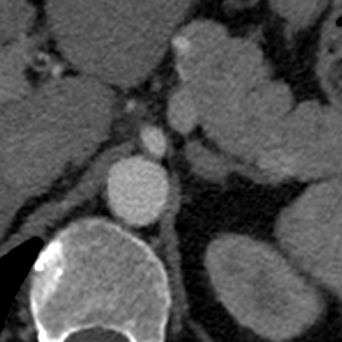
Axial CT angiography image of the aorta.
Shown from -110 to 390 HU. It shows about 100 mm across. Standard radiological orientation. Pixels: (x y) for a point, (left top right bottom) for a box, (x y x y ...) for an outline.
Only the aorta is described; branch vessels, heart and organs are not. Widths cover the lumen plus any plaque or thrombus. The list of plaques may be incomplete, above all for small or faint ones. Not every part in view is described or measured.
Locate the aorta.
(109 156 167 224).
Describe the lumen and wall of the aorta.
Patent lumen: near 200 HU.
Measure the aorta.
20 x 17 mm.
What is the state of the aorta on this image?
Single lumen, without aneurysm or stenosis.